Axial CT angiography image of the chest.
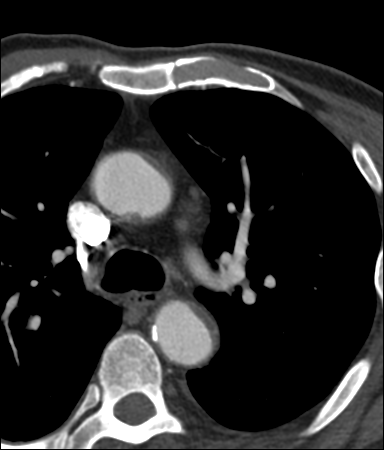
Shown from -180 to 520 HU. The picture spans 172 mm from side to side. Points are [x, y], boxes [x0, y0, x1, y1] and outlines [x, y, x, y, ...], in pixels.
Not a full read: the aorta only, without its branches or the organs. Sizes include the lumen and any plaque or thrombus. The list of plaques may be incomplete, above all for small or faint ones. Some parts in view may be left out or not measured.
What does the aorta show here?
[{"segment": "ascending aorta", "location": "[95, 153, 168, 216]", "finding": "single lumen, without aneurysm or stenosis", "size": "short axis about 27 mm (oblique cut)"},
{"segment": "descending aorta", "location": "[152, 300, 218, 363]", "finding": "non-enhancing wall thickening beside the lumen", "size": "30 x 27 mm", "contrast-filled lumen": "outline [174, 302, 187, 305, 209, 333, 210, 350, 196, 363, 183, 363, 171, 359, 159, 344, 156, 318, 162, 309], taking 80% of the vessel's area", "wall thickening": "outline [186, 300, 195, 303, 215, 320, 218, 326, 218, 341, 215, 345, 212, 345, 210, 338, 215, 332, 206, 328, 189, 308], along the left anterior wall, about 40 HU", "wall calcification": "[154, 336], on the right side"}]